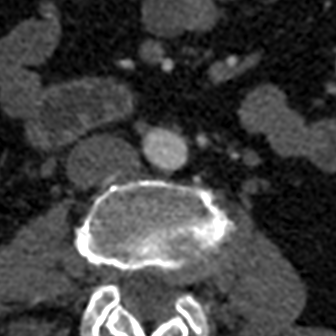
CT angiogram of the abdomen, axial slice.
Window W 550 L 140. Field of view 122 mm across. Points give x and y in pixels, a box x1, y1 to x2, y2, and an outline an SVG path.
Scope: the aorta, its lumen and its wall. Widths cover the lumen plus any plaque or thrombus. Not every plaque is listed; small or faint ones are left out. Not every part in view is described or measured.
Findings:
Abdominal aorta x1=146 y1=132 x2=184 y2=168: single lumen, without aneurysm or stenosis, about 12 mm wide, cut at a slant. Lumen: about 190 HU.
Impression:
No aneurysm, dissection or stenosis here.